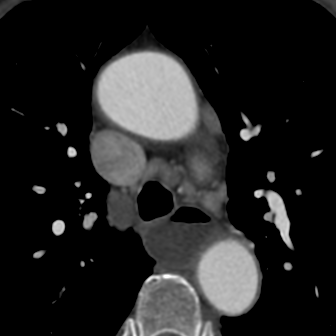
CT angiography of the chest, axial slice.
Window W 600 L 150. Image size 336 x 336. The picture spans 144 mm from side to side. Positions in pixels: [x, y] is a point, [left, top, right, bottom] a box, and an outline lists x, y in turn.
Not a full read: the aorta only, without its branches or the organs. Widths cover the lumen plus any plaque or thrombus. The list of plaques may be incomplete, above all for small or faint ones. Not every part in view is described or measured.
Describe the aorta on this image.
Ascending aorta [99, 52, 196, 139]: borderline in width, below aneurysm size; no dissection or stenosis, short axis about 35 mm (oblique cut).
Descending thoracic aorta [199, 242, 256, 313]: no aneurysm, dissection or stenosis, about 25 mm wide, cut at a slant. Patent lumen: about 280 HU.